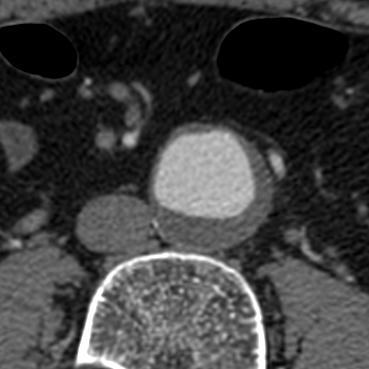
Axial CT angiography image of the abdomen.
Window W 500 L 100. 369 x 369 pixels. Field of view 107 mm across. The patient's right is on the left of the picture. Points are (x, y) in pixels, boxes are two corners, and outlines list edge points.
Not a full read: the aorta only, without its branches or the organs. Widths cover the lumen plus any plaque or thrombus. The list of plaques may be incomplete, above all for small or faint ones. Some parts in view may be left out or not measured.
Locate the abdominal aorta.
(152, 127)-(271, 252).
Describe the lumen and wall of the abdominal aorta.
Lumen: (201, 173), along the right anterior wall. Non-calcified wall material: (204, 234), on the posterior side, near 30 HU.
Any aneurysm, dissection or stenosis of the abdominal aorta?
Aneurysm.
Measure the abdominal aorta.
Diameter about 36 mm.